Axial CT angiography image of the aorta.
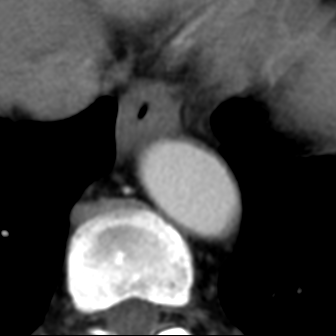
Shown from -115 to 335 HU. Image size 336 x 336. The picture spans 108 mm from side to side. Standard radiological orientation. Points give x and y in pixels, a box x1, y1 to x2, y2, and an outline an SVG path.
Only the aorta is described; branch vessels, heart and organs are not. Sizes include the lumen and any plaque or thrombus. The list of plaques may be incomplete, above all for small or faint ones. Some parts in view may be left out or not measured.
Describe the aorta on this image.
[{"segment": "aorta", "location": "x1=146 y1=145 x2=242 y2=237", "finding": "not aneurysmal, dissected or narrowed", "size": "short axis about 22 mm (oblique cut)", "non-calcified plaque or thrombus": "outline M234 187L242 191V223L230 237H215L214 232L225 224L235 204Z, on the left posterior side, about 60 HU"}]